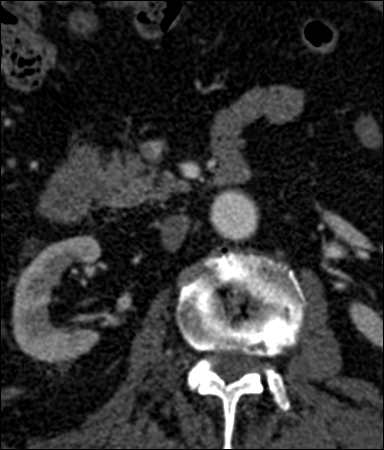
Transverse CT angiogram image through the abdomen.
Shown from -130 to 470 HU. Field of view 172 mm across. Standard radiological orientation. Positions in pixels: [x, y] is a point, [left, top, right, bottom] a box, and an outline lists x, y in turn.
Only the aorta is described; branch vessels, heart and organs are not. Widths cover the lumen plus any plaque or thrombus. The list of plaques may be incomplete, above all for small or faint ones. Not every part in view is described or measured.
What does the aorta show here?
Abdominal aorta outline [224, 192, 242, 194, 254, 206, 255, 227, 248, 236, 240, 239, 225, 237, 212, 221, 212, 205]: single lumen, without aneurysm or stenosis, measuring 22 by 19 mm. Contrast-filled lumen: about 240 HU.